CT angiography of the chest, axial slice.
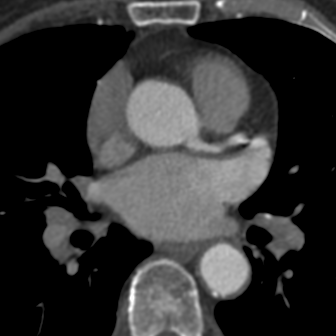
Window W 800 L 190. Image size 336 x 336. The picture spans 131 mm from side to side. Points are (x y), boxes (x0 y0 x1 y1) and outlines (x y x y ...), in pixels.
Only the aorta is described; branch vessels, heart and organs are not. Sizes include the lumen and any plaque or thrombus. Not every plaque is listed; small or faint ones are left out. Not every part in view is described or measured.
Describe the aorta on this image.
Proximal ascending aorta (127 81 200 146): no aneurysm, dissection or stenosis, about 24 mm wide, cut at a slant.
Descending aorta (201 243 248 296): no aneurysm, dissection or stenosis, 21 x 18 mm.